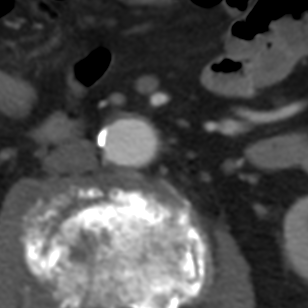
Axial CT angiogram image of the abdomen.
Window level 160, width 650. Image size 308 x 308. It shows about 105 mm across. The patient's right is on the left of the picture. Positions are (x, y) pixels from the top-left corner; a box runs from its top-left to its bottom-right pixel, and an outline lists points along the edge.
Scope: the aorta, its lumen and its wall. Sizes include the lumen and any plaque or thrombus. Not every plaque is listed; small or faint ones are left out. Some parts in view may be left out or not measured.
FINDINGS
Abdominal aorta (97, 119)-(155, 164): not aneurysmal, dissected or narrowed, short axis about 16 mm (oblique cut). Wall calcification: (101, 139), along the right wall.
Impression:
No aneurysm, dissection or stenosis here. Atherosclerosis, with aortic wall calcification.